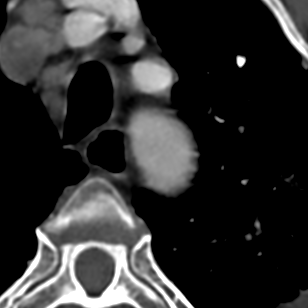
CT angiogram of the upper chest, axial slice.
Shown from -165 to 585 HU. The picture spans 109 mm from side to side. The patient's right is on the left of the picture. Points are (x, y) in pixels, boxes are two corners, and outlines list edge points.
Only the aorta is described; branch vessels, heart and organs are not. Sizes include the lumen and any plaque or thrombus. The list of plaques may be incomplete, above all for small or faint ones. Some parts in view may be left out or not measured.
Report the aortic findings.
Aortic arch outline (141, 110) (161, 110) (178, 121) (188, 133) (191, 171) (186, 180) (172, 190) (151, 186) (135, 161) (130, 119): single lumen, without aneurysm or stenosis, short axis about 21 mm (oblique cut). Contrast-filled lumen: about 280 HU.